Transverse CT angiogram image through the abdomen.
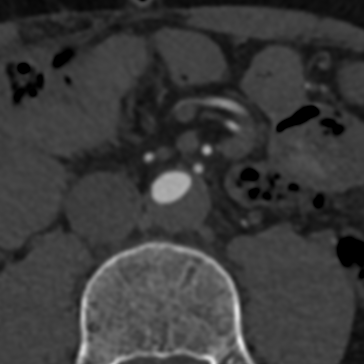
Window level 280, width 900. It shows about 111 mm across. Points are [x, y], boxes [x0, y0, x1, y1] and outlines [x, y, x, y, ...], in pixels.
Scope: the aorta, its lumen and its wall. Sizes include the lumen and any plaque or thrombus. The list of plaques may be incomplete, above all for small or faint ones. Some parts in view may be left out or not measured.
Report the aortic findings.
Abdominal aorta [149, 171, 208, 229]: dissected segment, measuring 19 by 18 mm. True lumen: outline [167, 171, 188, 173, 190, 187, 181, 198, 161, 205, 152, 196, 152, 184], along the right anterior wall, near 420 HU. Non-calcified plaque or thrombus: [187, 212], on the left posterior side.